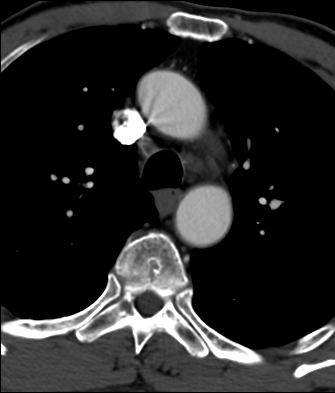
Axial CT angiography image of the chest.
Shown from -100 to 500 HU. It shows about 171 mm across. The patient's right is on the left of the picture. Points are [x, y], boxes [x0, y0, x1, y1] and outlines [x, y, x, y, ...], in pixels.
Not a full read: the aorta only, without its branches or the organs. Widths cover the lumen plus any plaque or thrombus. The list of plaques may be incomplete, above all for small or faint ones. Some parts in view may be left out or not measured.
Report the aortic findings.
Ascending aorta: [138, 71, 205, 138]
- finding: no aneurysm, dissection or stenosis
- size: short axis about 29 mm (oblique cut)
- contrast-filled lumen: about 290 HU
Descending aorta: [176, 182, 231, 245]
- finding: no aneurysm, dissection or stenosis
- size: short axis about 28 mm (oblique cut)
- contrast-filled lumen: near 290 HU